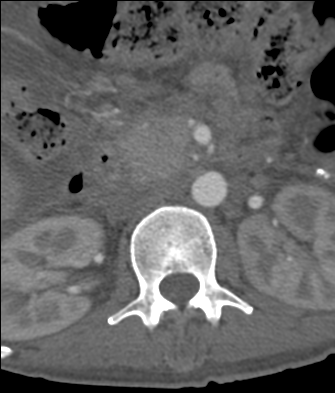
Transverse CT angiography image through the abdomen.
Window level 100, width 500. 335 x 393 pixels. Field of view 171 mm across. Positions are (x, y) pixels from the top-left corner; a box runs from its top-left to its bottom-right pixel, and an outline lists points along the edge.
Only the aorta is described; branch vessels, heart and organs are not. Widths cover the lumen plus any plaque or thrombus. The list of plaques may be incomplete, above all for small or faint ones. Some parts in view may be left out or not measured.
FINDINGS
Abdominal aorta (193, 173)-(226, 205): no aneurysm, dissection or stenosis, diameter about 17 mm.
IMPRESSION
No aneurysm, dissection or stenosis here.